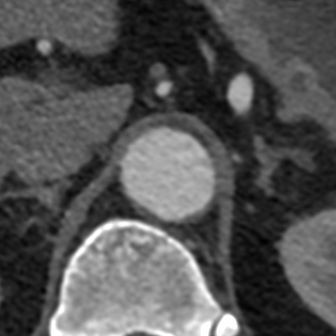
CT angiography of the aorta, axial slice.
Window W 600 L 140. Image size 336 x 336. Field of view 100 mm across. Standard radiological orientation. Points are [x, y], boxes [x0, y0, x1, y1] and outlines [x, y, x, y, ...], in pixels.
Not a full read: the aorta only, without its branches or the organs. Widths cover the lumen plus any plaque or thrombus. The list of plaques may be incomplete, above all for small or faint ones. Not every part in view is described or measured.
Aorta:
Aorta outline [155, 129, 187, 134, 201, 146, 212, 168, 212, 193, 207, 202, 180, 218, 155, 214, 133, 198, 123, 182, 123, 159, 130, 145]: mildly dilated, measuring 28 by 25 mm. Patent lumen: about 230 HU.
Impression:
Mild dilatation of the aorta.